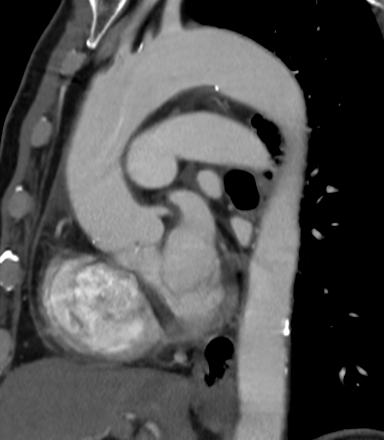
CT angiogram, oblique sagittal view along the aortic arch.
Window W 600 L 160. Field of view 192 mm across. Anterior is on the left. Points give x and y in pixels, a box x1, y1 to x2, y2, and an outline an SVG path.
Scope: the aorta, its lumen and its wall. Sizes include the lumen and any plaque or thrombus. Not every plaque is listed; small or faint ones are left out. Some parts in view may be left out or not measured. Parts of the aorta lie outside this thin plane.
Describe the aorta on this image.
Aorta from the ascending part to the diaphragm x1=66 y1=15 x2=306 y2=439: no aneurysm, dissection or stenosis, greatest width here about 31 mm. Non-calcified plaque or thrombus: (x=287, y=339). Calcified plaque: (x=217, y=88); (x=286, y=331).